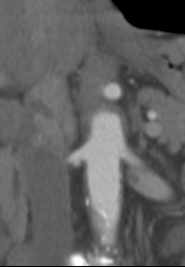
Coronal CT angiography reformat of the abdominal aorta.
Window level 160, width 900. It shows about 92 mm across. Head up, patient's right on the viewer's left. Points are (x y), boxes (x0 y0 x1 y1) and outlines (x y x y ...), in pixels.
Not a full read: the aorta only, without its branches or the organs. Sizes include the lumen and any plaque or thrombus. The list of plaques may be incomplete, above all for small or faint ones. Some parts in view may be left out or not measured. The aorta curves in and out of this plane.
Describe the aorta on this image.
Abdominal aorta (83 111 125 253): no aneurysm, dissection or stenosis, up to about 18 mm wide on this picture. Non-calcified plaque or thrombus: (97 232); (112 247).